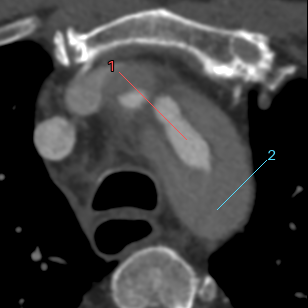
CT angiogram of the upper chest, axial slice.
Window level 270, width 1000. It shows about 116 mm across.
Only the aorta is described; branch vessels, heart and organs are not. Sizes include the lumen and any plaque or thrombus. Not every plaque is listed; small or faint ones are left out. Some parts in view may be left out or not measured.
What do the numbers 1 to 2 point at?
1. True lumen of the aortic arch.
2. False lumen of the aortic arch.
Dissection of the aortic arch.